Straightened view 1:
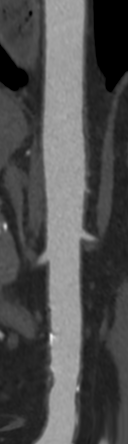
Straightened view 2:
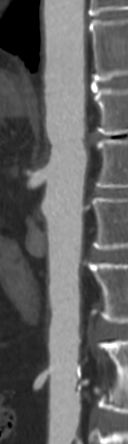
Straightened (curved planar) CT angiogram reformats of the aorta in two planes at right angles.
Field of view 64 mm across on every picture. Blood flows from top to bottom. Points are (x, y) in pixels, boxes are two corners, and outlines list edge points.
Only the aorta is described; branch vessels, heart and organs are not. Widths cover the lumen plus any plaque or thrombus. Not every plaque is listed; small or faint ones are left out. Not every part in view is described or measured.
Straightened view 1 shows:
Aorta from the descending thoracic part to the abdominal part (42, 0)-(90, 443): no aneurysm, dissection or stenosis, greatest width here about 22 mm. Non-calcified plaque or thrombus: (75, 431); (77, 402); (86, 135). Wall calcification: (51, 336).
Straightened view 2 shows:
Aorta from the descending thoracic part to the abdominal part (38, 0)-(86, 443): not aneurysmal, dissected or narrowed, greatest width here about 21 mm. Non-calcified plaque or thrombus: (47, 148); (48, 314). Wall calcification: (78, 372).
IMPRESSION
No aneurysm, dissection or stenosis here. Atherosclerosis, with calcified plaque and non-calcified plaque or thrombus.